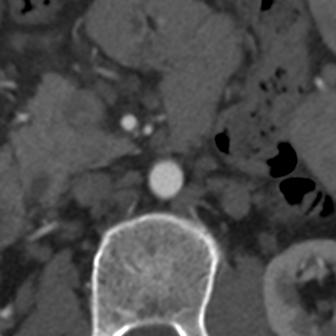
CT angiography of the abdomen, axial slice.
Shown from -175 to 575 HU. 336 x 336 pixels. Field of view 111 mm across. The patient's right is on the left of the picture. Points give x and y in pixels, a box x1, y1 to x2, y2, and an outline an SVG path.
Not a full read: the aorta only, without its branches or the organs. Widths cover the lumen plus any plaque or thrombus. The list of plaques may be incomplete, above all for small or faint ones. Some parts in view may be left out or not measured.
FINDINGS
Abdominal aorta x1=151 y1=164 x2=180 y2=194: unremarkable, 11 x 10 mm.
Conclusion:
Normal aorta here.